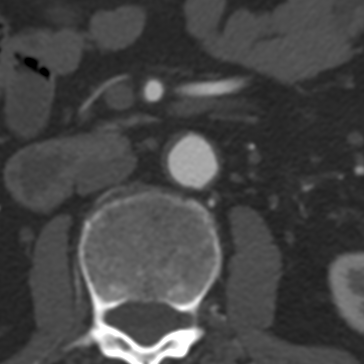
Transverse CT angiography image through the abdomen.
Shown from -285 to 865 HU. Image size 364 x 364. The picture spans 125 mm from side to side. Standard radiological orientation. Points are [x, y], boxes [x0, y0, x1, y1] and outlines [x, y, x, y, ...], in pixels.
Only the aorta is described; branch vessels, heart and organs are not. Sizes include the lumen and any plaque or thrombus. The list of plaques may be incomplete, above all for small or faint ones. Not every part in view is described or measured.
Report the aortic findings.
Abdominal aorta [162, 133, 215, 186]: no aneurysm, dissection or stenosis, 20 x 18 mm.